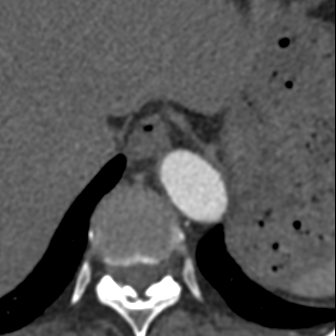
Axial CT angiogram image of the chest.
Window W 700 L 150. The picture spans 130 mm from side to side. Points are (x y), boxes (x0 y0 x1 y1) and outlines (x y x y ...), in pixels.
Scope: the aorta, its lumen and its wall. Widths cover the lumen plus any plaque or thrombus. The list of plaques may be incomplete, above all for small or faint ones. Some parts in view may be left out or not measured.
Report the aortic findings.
[{"segment": "descending aorta", "location": "(161 150 226 219)", "finding": "unremarkable", "size": "about 20 mm wide, cut at a slant"}]